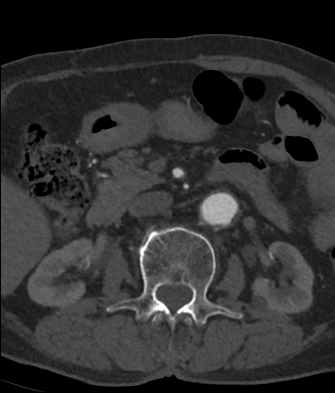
CT angiography of the abdomen, axial slice.
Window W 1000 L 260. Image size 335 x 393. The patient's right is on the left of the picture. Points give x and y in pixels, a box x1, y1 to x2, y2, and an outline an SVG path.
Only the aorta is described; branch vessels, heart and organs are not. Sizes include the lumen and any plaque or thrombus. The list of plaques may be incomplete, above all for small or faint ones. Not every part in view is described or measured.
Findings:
Abdominal aorta x1=199 y1=190 x2=238 y2=229: no aneurysm, dissection or stenosis. Contrast-filled lumen: outline M216 194L229 195L236 203V210L227 223H211L203 215L202 206L204 201L211 195Z. Non-calcified plaque or thrombus: outline M200 211L203 217L211 224H227L236 211L237 215L227 227L217 229L208 227L203 222L200 217Z, along the posterior wall.
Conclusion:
No aneurysm, dissection or stenosis here. Atherosclerosis, with non-calcified plaque or thrombus.